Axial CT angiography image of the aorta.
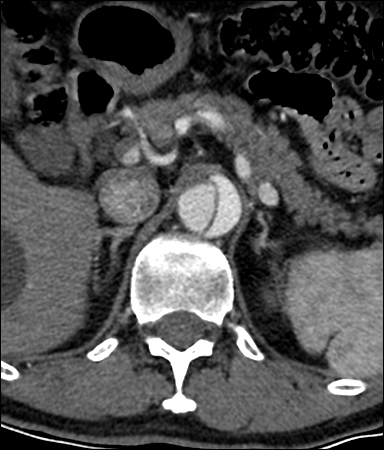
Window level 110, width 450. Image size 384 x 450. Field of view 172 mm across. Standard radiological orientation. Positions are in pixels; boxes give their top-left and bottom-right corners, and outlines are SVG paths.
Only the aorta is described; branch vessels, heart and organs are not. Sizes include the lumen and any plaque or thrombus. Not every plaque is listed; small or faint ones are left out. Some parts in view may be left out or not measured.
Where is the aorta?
x1=177 y1=174 x2=240 y2=236.
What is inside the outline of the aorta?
True lumen: outline M201 185L213 186L214 190L209 192L213 193V209L206 225L201 230H194L180 215L179 201L189 189Z, along the right wall, about 220 HU. False lumen: outline M216 176L224 177L233 186L239 198L240 212L237 221L227 231L207 236V231L210 230L218 213L219 186Z, along the left wall, about 250 HU. Non-calcified wall material: outline M203 174H209L210 183H202L180 194V189L187 182Z, on the right anterior side, near 70 HU.
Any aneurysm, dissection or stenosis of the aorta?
Dissected, with a true and a false lumen.
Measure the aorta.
About 28 mm across.